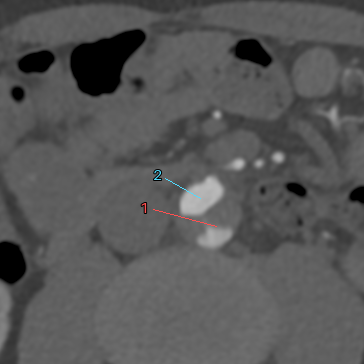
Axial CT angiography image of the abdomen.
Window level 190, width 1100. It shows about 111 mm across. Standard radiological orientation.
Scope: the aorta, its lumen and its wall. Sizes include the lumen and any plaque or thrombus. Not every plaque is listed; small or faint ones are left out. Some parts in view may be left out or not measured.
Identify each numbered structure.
1. Non-calcified wall material in the abdominal aorta.
2. True lumen of the abdominal aorta.
Dissection of the abdominal aorta.